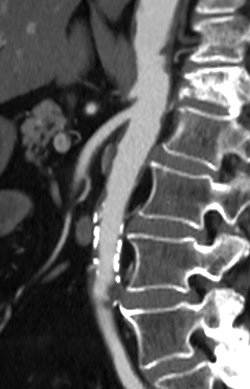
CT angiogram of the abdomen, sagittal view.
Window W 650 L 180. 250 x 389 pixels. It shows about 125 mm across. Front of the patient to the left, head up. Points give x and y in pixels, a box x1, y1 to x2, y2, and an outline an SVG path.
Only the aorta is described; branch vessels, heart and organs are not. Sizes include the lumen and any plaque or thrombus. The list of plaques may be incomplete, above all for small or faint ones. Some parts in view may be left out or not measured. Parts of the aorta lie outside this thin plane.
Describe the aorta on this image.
[{"segment": "aorta from the descending thoracic part to the abdominal part", "location": "outline M137 0L183 2L172 32L163 122L125 206L118 267L121 290L111 309L118 342L106 340L89 295L94 229L90 218L109 174V156L129 124L126 116L133 102L129 94L137 79L131 42Z", "finding": "no aneurysm, dissection or stenosis", "size": "greatest width here about 21 mm", "contrast-filled lumen": "(x=152, y=80), near 320 HU", "non-calcified plaque or thrombus": "outline M102 191L105 192V197L98 210H95Z; outline M113 282L121 290L117 296L118 299L113 300L110 308L106 309L103 302L109 299L108 288Z; outline M178 4L180 7L175 29L172 32L171 56L166 65L165 55L161 49L168 40Z", "wall calcification": "(x=95, y=219); (x=95, y=261); (x=96, y=232); (x=116, y=267); (x=118, y=279); (x=121, y=227)"}]